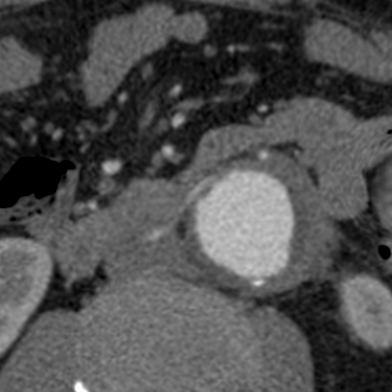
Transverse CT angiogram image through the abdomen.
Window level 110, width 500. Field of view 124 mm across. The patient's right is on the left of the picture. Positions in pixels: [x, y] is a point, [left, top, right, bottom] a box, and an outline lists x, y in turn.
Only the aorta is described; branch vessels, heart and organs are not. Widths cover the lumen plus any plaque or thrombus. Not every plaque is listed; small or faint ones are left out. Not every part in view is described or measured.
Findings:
Abdominal aorta outline [242, 155, 276, 157, 298, 168, 321, 198, 330, 217, 332, 238, 323, 264, 308, 279, 283, 291, 253, 291, 210, 272, 198, 260, 189, 240, 191, 204, 202, 189, 204, 179, 221, 164]: aneurysm, measuring 46 by 42 mm. Patent lumen: outline [234, 170, 262, 172, 274, 178, 285, 189, 292, 209, 292, 235, 287, 242, 285, 264, 261, 281, 215, 262, 202, 249, 200, 234, 195, 229, 198, 202, 212, 190, 214, 183], about 210 HU. Non-calcified plaque or thrombus: outline [190, 235, 194, 235, 199, 249, 215, 265, 234, 271, 248, 280, 252, 288, 246, 289, 210, 272, 195, 255], on the right posterior side; outline [242, 155, 276, 157, 298, 168, 321, 198, 330, 217, 332, 238, 323, 264, 308, 279, 283, 291, 264, 291, 263, 286, 265, 279, 277, 273, 288, 257, 295, 219, 286, 189, 262, 171, 234, 169, 217, 179, 209, 192, 202, 191, 204, 179, 215, 168], on the left side.
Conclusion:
Aneurysm of the abdominal aorta. Non-calcified plaque or thrombus.